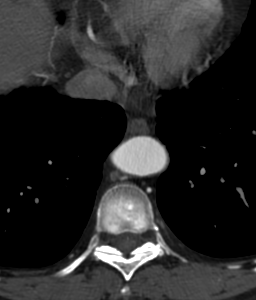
CT angiography of the chest, axial slice.
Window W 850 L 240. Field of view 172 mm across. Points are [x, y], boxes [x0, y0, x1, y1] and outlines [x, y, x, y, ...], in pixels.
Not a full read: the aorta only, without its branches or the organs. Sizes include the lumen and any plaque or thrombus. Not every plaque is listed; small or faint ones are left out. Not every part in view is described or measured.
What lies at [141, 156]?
Contrast-filled lumen of the descending thoracic aorta.
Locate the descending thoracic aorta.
Outline [137, 137, 148, 137, 162, 147, 165, 154, 165, 162, 159, 170, 147, 174, 136, 174, 121, 169, 113, 161, 114, 152, 122, 144].
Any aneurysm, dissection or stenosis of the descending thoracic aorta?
Single lumen, without aneurysm or stenosis.
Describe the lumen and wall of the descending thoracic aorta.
Contrast-filled lumen: about 440 HU.
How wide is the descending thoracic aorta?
Short axis about 25 mm (oblique cut).